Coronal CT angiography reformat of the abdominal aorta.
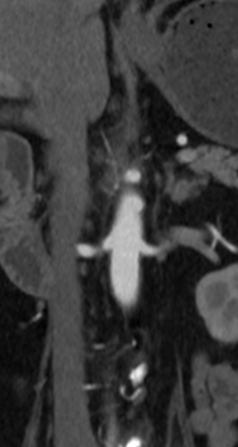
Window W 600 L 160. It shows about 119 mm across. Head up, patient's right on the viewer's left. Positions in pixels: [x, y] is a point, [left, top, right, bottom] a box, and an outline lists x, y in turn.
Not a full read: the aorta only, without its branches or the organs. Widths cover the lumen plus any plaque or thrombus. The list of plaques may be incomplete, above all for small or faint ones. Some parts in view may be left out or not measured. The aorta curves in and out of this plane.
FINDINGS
Abdominal aorta [107, 197, 142, 301]: not aneurysmal, dissected or narrowed, greatest width here about 15 mm.
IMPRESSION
No aneurysm, dissection or stenosis here.